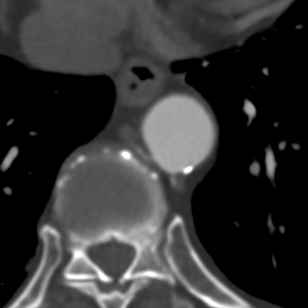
Axial CT angiogram image of the chest.
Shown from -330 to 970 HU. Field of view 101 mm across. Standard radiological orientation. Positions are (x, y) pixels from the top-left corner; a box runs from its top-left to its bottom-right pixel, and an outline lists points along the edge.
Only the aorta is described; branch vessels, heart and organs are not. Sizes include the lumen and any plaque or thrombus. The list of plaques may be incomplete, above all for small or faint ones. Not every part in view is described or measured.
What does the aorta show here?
Descending aorta: (141, 95)-(214, 172)
- finding: single lumen, without aneurysm or stenosis
- size: measuring 25 by 23 mm
- patent lumen: about 510 HU